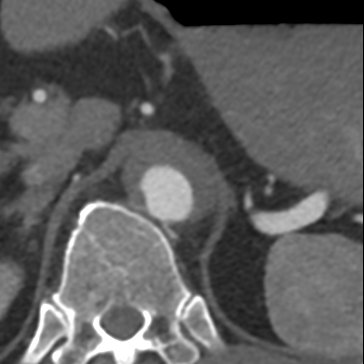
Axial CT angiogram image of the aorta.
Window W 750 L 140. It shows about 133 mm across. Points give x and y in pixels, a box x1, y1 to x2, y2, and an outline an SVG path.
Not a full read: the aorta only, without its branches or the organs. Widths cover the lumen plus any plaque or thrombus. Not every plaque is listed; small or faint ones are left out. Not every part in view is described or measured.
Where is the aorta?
Outline M143 141L185 145L196 152L206 166L215 191L213 204L204 213L183 219H159L131 196L126 186V161L131 151Z.
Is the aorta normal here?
Non-enhancing wall thickening beside a narrowed lumen.
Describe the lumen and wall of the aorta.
Lumen: outline M166 166L179 172L191 189V207L183 219H160L146 207L142 179L152 167Z, on the posterior side, taking 40% of the vessel's area. Wall thickening: (x=161, y=154), on the anterior side.
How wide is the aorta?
About 27 mm wide, cut at a slant.